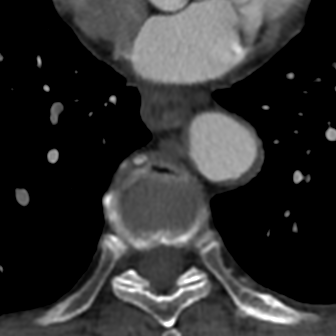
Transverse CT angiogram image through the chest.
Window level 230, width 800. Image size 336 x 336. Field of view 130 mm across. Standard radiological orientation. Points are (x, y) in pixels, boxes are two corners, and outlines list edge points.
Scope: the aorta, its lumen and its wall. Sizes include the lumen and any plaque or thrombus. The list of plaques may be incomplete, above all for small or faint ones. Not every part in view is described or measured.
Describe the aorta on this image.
Descending aorta (188, 112)-(256, 181): no aneurysm, dissection or stenosis, measuring 29 by 26 mm. Contrast-filled lumen: near 330 HU.